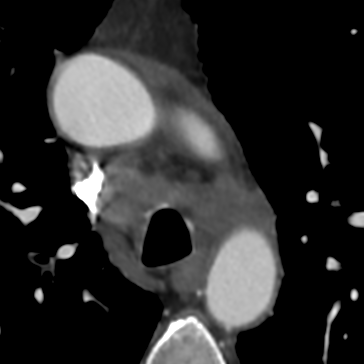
CT angiography of the chest, axial slice.
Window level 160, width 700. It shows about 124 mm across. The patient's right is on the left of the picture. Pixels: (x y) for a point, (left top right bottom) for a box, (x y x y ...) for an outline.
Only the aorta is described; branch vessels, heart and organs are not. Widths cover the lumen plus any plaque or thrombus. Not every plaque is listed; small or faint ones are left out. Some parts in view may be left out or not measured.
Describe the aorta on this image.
[{"segment": "ascending aorta", "location": "outline (82 55 96 55 112 61 141 85 153 106 153 125 141 137 114 144 86 144 62 126 54 107 56 85 64 69)", "finding": "single lumen, without aneurysm or stenosis", "size": "about 32 mm across"},
{"segment": "descending thoracic aorta", "location": "outline (238 234 257 234 269 248 273 260 273 287 269 301 253 319 239 325 227 325 211 311 207 287 221 249)", "finding": "no aneurysm, dissection or stenosis", "size": "short axis about 22 mm (oblique cut)"}]